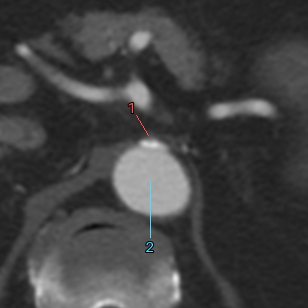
CT angiogram of the aorta, axial slice.
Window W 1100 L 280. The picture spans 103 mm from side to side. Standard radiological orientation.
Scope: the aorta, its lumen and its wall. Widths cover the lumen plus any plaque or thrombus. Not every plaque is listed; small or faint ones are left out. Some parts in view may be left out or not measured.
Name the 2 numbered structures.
1. Calcified plaque in the aorta.
2. Patent lumen of the aorta.
No aneurysm, dissection or stenosis here. Aortic wall calcification.